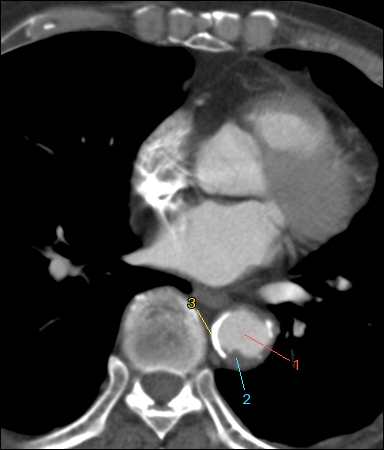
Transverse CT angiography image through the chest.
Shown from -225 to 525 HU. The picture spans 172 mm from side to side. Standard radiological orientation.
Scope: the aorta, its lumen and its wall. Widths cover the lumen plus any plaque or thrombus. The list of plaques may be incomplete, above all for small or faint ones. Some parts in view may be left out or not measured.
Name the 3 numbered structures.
1. Patent lumen of the descending thoracic aorta.
2. Non-calcified plaque or thrombus in the descending thoracic aorta.
3. Calcified plaque in the descending thoracic aorta.
No aneurysm, dissection or stenosis here. Atherosclerosis, with calcified plaque and non-calcified plaque or thrombus.